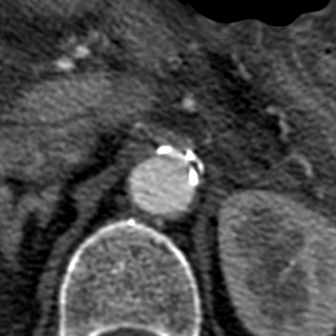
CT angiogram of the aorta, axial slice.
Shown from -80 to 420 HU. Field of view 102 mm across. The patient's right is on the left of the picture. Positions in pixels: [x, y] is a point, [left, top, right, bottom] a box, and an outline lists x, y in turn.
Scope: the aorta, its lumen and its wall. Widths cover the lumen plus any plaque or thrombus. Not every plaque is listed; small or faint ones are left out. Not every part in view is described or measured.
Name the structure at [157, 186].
Contrast-filled lumen of the aorta.
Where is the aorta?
[127, 144, 199, 214].
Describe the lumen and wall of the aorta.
Contrast-filled lumen: near 260 HU. Calcified plaque: [162, 150], along the anterior wall; [193, 176], along the left anterior wall.
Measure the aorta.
Diameter about 22 mm.
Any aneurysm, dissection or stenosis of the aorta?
Not aneurysmal, dissected or narrowed.